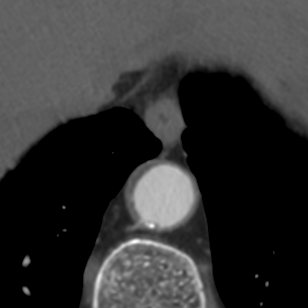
Transverse CT angiogram image through the aorta.
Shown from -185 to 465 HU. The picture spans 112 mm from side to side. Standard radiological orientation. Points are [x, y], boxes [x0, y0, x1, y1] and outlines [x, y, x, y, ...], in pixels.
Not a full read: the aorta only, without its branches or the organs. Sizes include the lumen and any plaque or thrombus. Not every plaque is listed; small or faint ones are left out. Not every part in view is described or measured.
Findings:
Aorta outline [157, 159, 174, 160, 181, 164, 193, 179, 195, 196, 189, 209, 178, 220, 148, 228, 140, 222, 140, 214, 131, 196, 131, 185, 138, 170]: single lumen, without aneurysm or stenosis, measuring 26 by 23 mm. Contrast-filled lumen: outline [159, 166, 176, 168, 185, 175, 193, 196, 187, 211, 172, 224, 164, 226, 144, 220, 135, 200, 138, 183]. Non-calcified plaque or thrombus: [153, 164], on the anterior side. Wall calcification: [151, 225], along the posterior wall.
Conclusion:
No aneurysm, dissection or stenosis here. Atherosclerosis, with calcified plaque and non-calcified plaque or thrombus.